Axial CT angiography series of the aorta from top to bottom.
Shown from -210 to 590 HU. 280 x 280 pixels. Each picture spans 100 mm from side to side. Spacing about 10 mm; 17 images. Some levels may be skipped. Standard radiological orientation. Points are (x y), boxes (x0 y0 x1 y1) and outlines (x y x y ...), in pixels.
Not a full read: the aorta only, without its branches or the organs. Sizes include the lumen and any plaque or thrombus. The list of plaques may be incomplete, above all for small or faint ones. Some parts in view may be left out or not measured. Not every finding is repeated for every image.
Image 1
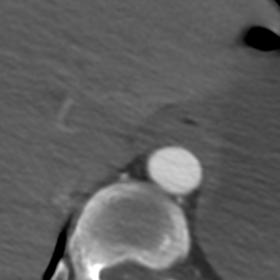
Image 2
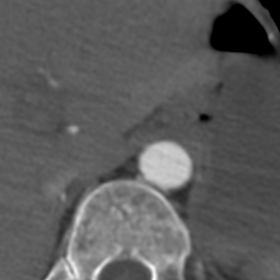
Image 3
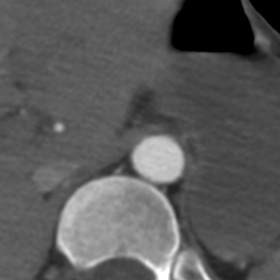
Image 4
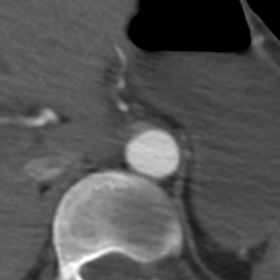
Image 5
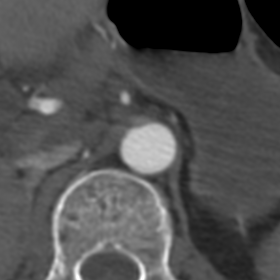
Image 1. Aorta (149 148 201 192): unremarkable, 20 x 16 mm.
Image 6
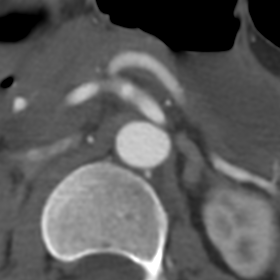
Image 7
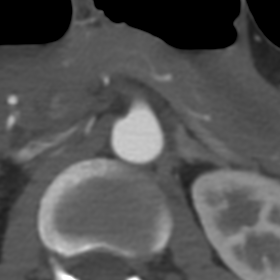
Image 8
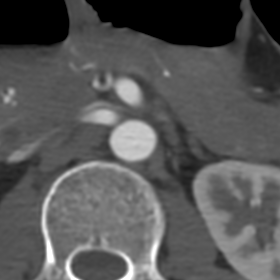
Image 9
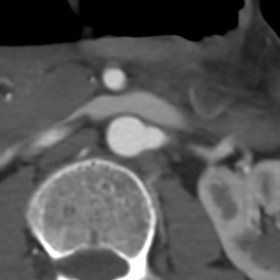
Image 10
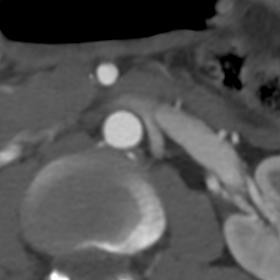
Image 7. Abdominal aorta (112 104 162 162): normal, about 19 mm across.
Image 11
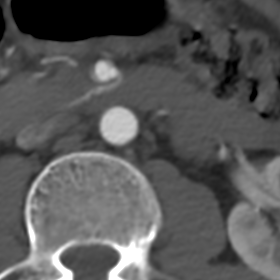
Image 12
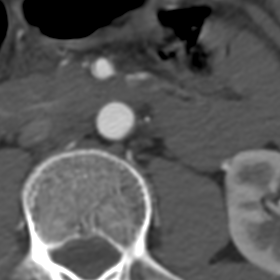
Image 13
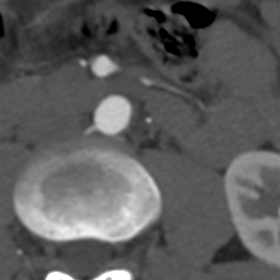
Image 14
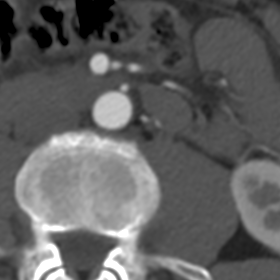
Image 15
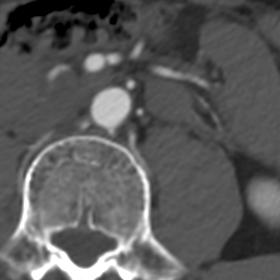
Image 11. Abdominal aorta (101 108 135 143): unremarkable, about 13 mm across.
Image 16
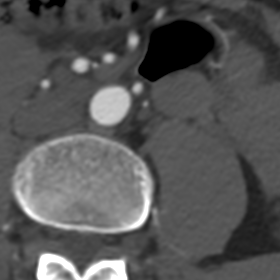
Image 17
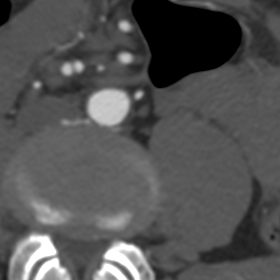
Image 17. Abdominal aorta (87 89 128 124): unremarkable, measuring 15 by 13 mm.
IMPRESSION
Normal aorta on these images.